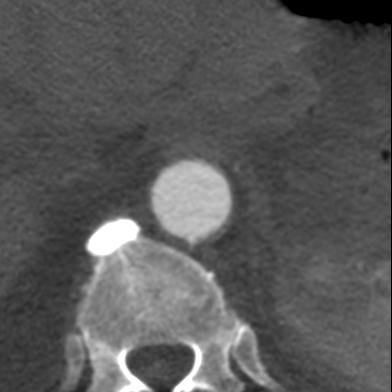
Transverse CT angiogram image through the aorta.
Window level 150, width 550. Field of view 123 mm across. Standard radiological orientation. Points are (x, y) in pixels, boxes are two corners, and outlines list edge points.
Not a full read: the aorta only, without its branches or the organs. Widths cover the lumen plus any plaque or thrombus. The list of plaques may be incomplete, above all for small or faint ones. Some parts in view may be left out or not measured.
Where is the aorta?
(151, 160)-(229, 240).
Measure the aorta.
Measuring 25 by 24 mm.
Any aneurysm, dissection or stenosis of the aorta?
Single lumen, without aneurysm or stenosis.
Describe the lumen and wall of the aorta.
Patent lumen: about 270 HU.